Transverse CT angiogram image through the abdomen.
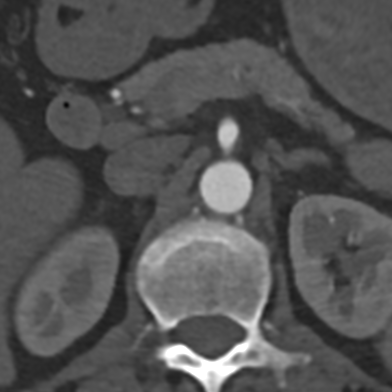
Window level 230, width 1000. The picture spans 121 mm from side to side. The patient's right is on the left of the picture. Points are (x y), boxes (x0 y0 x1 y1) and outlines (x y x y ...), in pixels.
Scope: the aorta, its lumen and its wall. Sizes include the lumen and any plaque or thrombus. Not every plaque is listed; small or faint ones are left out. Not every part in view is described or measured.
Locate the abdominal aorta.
(199 160 252 213).
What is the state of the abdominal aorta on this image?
Normal.
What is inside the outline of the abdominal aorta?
Lumen: about 440 HU.
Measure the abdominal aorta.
17 x 17 mm.